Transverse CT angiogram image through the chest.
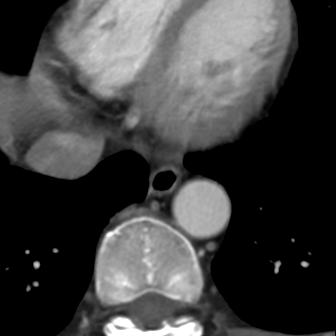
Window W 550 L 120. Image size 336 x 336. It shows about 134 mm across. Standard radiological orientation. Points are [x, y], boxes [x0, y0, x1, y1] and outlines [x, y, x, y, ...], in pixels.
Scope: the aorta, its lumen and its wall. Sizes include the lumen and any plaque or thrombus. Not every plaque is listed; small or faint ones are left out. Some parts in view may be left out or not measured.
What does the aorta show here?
Descending aorta: [174, 182, 229, 237]
- finding: single lumen, without aneurysm or stenosis
- size: 22 x 22 mm
- lumen: near 220 HU